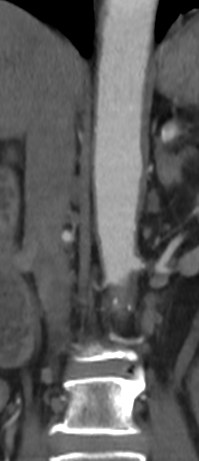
Coronal CT angiogram reformat of the abdominal aorta.
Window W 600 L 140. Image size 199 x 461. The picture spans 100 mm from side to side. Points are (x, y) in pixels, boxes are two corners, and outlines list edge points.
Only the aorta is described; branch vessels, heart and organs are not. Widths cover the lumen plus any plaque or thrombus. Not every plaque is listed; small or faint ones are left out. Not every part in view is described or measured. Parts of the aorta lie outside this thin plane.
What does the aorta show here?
Aorta from the descending thoracic part to the abdominal part (95, 0)-(154, 300): not aneurysmal, dissected or narrowed, greatest width here about 23 mm. Non-calcified plaque or thrombus: (120, 290).